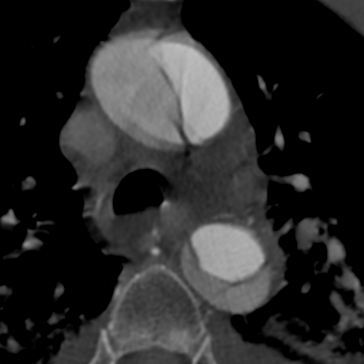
Transverse CT angiogram image through the chest.
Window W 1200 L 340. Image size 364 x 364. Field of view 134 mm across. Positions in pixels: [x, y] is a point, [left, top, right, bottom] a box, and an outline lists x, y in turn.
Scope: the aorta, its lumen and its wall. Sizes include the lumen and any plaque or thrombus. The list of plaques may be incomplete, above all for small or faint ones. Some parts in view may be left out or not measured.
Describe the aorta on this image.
Ascending aorta: [93, 34, 230, 142]
- finding: dissection, with two lumens
- size: short axis about 39 mm (oblique cut)
- true lumen: [200, 92], along the left wall
- false lumen: outline [122, 40, 143, 40, 144, 54, 150, 66, 170, 84, 174, 105, 171, 111, 166, 111, 166, 120, 179, 136, 178, 142, 145, 131, 130, 117, 115, 121, 103, 107, 93, 82, 95, 61, 102, 50], on the right side, near 360 HU
Descending aorta: [182, 224, 265, 310]
- finding: dissection, with two lumens
- size: 35 x 28 mm
- true lumen: outline [209, 224, 230, 224, 246, 229, 261, 246, 263, 262, 255, 274, 244, 279, 219, 279, 221, 290, 204, 295, 182, 270, 182, 257, 184, 249, 188, 249, 197, 271, 209, 277, 202, 272, 191, 242, 191, 235, 199, 227], along the anterior wall
- false lumen: outline [260, 277, 265, 281, 265, 293, 252, 308, 224, 310, 207, 298, 222, 289, 251, 286], along the left posterior wall, near 280 HU
Stanford type A dissection, since it involves the ascending aorta.